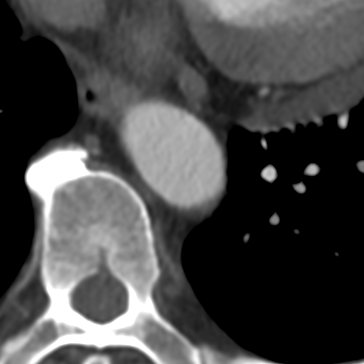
Transverse CT angiography image through the chest.
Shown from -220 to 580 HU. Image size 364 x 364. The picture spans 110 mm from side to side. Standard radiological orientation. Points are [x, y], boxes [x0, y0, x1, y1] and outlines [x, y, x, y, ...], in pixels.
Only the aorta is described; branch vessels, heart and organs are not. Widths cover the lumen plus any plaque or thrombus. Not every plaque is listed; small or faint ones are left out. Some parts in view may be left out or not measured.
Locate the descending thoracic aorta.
[126, 106, 223, 215].
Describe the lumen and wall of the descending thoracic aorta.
Contrast-filled lumen: about 310 HU. Non-calcified wall material: outline [219, 186, 223, 192, 218, 201, 200, 215, 182, 215, 170, 207, 172, 203, 200, 203], along the left posterior wall, near 60 HU.
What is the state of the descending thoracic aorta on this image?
Not aneurysmal, dissected or narrowed.
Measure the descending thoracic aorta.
Short axis about 24 mm (oblique cut).